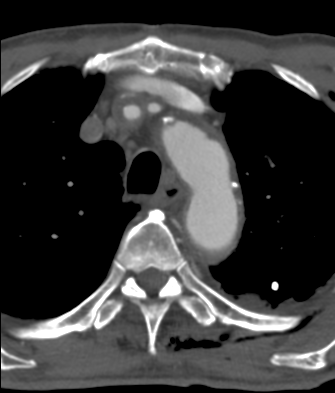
Transverse CT angiogram image through the upper chest.
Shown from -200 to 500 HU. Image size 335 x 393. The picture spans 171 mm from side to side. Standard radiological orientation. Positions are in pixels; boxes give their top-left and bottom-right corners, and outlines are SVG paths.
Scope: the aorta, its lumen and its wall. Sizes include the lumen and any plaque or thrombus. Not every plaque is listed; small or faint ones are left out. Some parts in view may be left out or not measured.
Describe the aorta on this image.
Aortic arch: outline M174 123H184L200 132L206 140L218 144L226 159L227 177L236 182L232 198L235 202L237 221L231 237L220 247H205L193 236L187 224L191 203L197 189L182 176L166 145L165 134Z
- finding: not aneurysmal, dissected or narrowed
- size: cut lengthwise, about 24 mm wide
- lumen: near 270 HU
- wall calcification: (x=234, y=184)